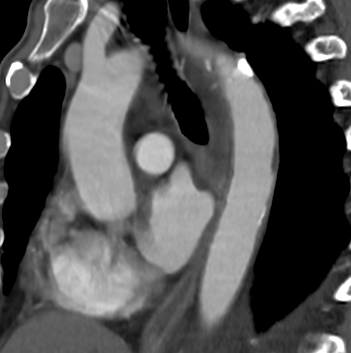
CT angiogram, oblique sagittal view along the aortic arch.
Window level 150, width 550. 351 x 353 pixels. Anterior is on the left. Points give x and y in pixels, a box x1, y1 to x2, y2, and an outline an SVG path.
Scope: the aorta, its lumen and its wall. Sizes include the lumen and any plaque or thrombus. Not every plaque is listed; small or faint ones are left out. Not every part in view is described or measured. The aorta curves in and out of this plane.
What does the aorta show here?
Ascending aorta x1=62 y1=51 x2=140 y2=183: single lumen, without aneurysm or stenosis.
Descending aorta outline M222 56L245 61L253 83L268 97L280 157L266 223L254 235L248 261L228 303L208 322L201 299L203 279L225 191L235 172L220 65L216 73L209 65L204 67Z: single lumen, without aneurysm or stenosis. Non-calcified plaque or thrombus: (x=231, y=126); (x=274, y=124); outline M275 132L278 134V155L280 157L276 180L273 182L271 156Z. Calcified plaque: (x=242, y=63).